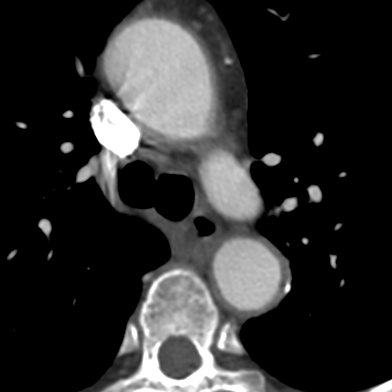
Axial CT angiography image of the chest.
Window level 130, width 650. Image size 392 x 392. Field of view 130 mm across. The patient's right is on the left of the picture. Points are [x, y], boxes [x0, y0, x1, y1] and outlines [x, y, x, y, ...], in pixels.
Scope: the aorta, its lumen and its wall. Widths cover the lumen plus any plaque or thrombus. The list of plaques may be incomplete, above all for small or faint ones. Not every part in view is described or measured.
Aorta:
Ascending aorta [109, 21, 209, 137]: single lumen, without aneurysm or stenosis, short axis about 31 mm (oblique cut).
Descending thoracic aorta [210, 238, 289, 316]: not aneurysmal, dissected or narrowed, 26 x 26 mm. Contrast-filled lumen: outline [255, 244, 277, 261, 279, 278, 275, 290, 259, 306, 236, 306, 226, 298, 218, 281, 218, 256, 226, 252, 226, 246, 237, 254, 242, 248, 253, 248]. Non-calcified plaque or thrombus: [243, 311], on the posterior side; [283, 270], on the left anterior side. Wall calcification: [287, 288], along the left wall.
Conclusion:
No aneurysm, dissection or stenosis here. Atherosclerosis, with calcified plaque and non-calcified plaque or thrombus.